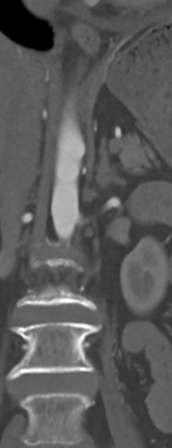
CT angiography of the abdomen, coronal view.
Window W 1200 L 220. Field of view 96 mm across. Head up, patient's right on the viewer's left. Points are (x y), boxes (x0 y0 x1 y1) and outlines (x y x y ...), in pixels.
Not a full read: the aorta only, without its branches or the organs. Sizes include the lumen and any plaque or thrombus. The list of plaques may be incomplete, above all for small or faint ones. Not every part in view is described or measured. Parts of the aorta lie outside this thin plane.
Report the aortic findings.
Abdominal aorta (52 114 85 240): normal, only partly in this plane.